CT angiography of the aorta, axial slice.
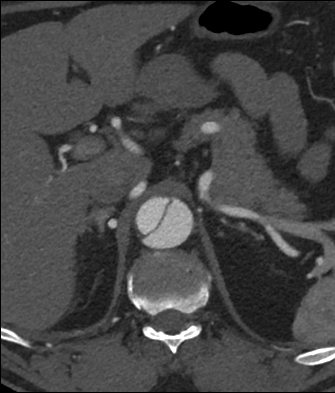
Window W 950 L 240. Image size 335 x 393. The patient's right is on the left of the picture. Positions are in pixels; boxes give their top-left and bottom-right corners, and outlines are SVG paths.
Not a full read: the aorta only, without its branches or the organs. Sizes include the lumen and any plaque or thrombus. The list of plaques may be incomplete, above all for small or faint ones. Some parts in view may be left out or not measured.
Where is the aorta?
x1=135 y1=195 x2=193 y2=248.
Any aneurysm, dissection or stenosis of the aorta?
Dissection, with two lumens.
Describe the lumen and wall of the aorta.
True lumen: (x=156, y=211), along the right anterior wall, near 410 HU. False lumen: outline M176 198L186 204L192 214L193 224L186 239L180 244L165 248H155L144 244L142 239L159 226L172 208Z, on the left posterior side, near 380 HU.